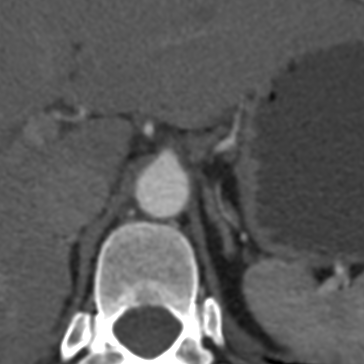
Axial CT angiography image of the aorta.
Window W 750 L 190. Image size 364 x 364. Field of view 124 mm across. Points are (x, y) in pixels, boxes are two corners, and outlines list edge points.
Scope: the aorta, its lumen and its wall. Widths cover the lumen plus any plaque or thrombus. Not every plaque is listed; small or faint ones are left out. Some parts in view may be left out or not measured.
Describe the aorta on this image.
Aorta (137, 154)-(187, 216): normal, 21 x 17 mm.